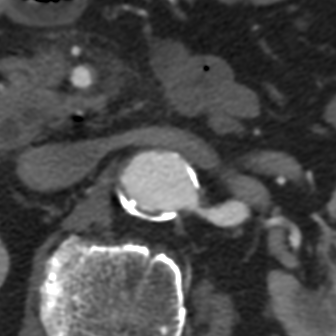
Transverse CT angiogram image through the abdomen.
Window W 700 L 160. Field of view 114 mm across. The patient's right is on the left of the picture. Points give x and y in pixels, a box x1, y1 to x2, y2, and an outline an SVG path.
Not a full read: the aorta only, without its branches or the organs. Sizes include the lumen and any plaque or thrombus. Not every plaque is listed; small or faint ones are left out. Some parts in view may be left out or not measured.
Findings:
Abdominal aorta x1=120 y1=153 x2=196 y2=221: single lumen, without aneurysm or stenosis, about 25 mm across. Lumen: outline M142 153H172L182 159L196 201L192 205L160 209L130 195L122 183V176Z, near 310 HU. Wall calcification: (x=168, y=216), along the posterior wall; (x=193, y=176), on the left side.
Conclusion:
No aneurysm, dissection or stenosis here. Calcified plaque.